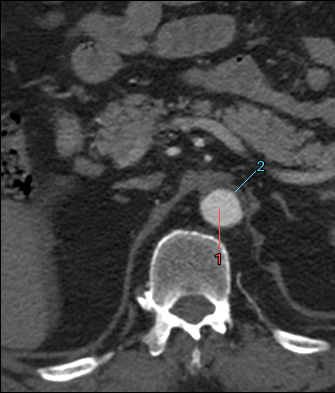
CT angiography of the aorta, axial slice.
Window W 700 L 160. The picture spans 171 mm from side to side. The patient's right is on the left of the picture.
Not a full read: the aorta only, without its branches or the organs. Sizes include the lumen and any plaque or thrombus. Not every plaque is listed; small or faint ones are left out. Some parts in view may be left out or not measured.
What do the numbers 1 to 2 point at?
1. Contrast-filled lumen of the aorta.
2. Non-calcified plaque or thrombus in the aorta.
No aneurysm, dissection or stenosis here. Atherosclerosis, with non-calcified plaque or thrombus.